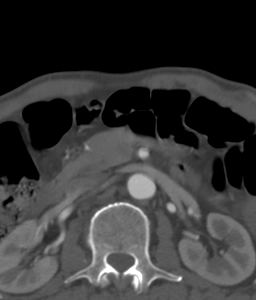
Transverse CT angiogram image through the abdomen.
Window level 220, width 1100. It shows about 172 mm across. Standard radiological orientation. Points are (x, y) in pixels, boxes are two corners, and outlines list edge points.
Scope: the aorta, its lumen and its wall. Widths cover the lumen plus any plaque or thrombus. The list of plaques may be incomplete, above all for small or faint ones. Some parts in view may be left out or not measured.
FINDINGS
Abdominal aorta outline (134, 174) (145, 174) (152, 179) (154, 192) (151, 196) (136, 198) (130, 193) (128, 189) (128, 180): not aneurysmal, dissected or narrowed, measuring 19 by 17 mm.
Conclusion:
No aneurysm, dissection or stenosis here.